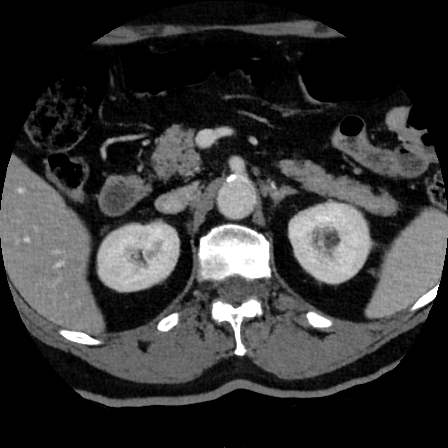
Axial CT image of the aorta.
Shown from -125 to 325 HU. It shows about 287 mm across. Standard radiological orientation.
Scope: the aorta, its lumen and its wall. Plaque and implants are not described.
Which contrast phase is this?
Contrast-enhanced, venous phase. Attenuation in the aorta is near 180 HU.
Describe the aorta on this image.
No aneurysm or dissection.